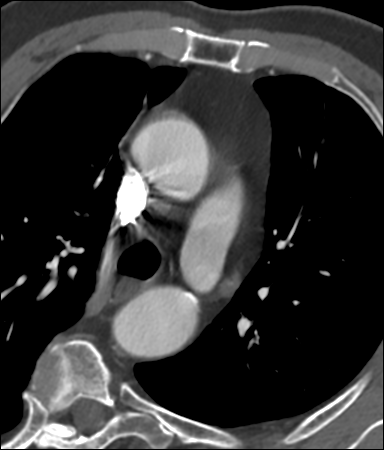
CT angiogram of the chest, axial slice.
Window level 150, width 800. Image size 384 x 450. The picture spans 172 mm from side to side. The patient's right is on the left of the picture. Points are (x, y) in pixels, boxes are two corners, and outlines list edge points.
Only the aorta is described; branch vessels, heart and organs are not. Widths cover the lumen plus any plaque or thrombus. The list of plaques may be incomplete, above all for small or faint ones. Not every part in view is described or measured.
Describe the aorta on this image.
Ascending aorta (132, 117)-(207, 198): no aneurysm, dissection or stenosis, short axis about 32 mm (oblique cut). Patent lumen: near 310 HU.
Descending thoracic aorta (114, 288)-(197, 356): single lumen, without aneurysm or stenosis, about 29 mm wide, cut at a slant. Wall calcification: (190, 296), along the left anterior wall.